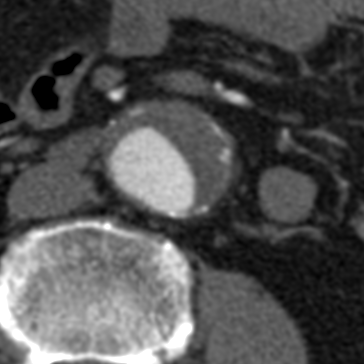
Transverse CT angiogram image through the abdomen.
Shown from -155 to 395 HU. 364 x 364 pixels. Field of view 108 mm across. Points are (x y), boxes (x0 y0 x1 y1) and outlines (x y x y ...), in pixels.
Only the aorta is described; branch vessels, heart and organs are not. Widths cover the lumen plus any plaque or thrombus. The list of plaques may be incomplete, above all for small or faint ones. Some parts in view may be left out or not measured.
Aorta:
Abdominal aorta (105 101 229 218): aneurysmal, measuring 38 by 33 mm. Patent lumen: outline (138 128 153 130 186 165 192 178 192 202 182 212 158 211 142 200 124 195 107 174 107 161 116 145), along the right posterior wall. Non-calcified wall material: (197 143), on the left anterior side.
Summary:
Aneurysm of the abdominal aorta. Non-calcified plaque or thrombus.